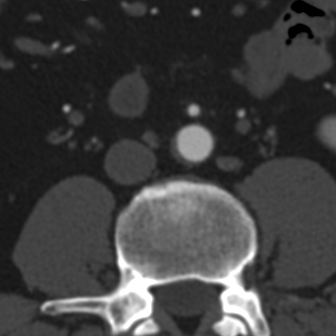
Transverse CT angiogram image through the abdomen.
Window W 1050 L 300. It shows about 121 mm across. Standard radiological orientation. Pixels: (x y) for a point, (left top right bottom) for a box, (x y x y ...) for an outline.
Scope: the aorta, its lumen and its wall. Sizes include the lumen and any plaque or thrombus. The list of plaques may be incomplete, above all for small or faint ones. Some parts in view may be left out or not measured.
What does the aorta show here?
[{"segment": "abdominal aorta", "location": "(177 126 211 160)", "finding": "unremarkable", "size": "diameter about 13 mm"}]